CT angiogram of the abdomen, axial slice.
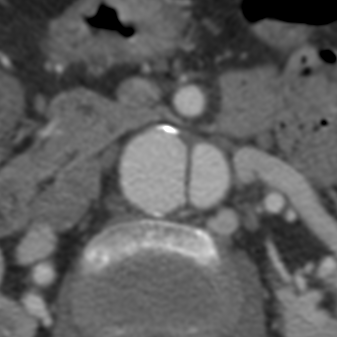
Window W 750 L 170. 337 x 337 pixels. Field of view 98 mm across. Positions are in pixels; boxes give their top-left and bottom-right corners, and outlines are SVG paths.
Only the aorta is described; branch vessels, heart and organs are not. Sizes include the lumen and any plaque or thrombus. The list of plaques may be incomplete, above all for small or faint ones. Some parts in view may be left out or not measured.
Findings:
Abdominal aorta outline M154 124H172L186 143H207L221 152L228 166V188L210 206L186 204L164 215H151L123 194L121 157L126 145Z: dissection, with two lumens, 33 x 25 mm. True lumen: outline M197 143L214 145L228 166V188L210 206H195L190 201V155Z, on the left side. False lumen: (x=153, y=169), on the right side, about 270 HU. Wall calcification: (x=168, y=129), on the anterior side.
Conclusion:
Dissection of the abdominal aorta. Aortic wall calcification.